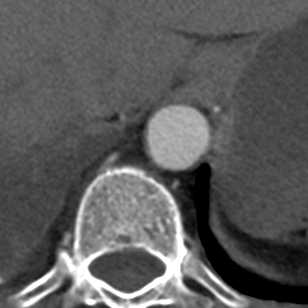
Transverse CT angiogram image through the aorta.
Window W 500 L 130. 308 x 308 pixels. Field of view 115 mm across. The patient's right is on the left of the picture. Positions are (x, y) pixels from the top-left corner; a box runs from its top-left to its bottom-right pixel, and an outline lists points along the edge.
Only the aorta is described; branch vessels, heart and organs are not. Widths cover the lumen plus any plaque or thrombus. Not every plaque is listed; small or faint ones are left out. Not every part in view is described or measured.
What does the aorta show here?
Aorta (148, 105)-(208, 169): single lumen, without aneurysm or stenosis, diameter about 24 mm. Contrast-filled lumen: near 210 HU.